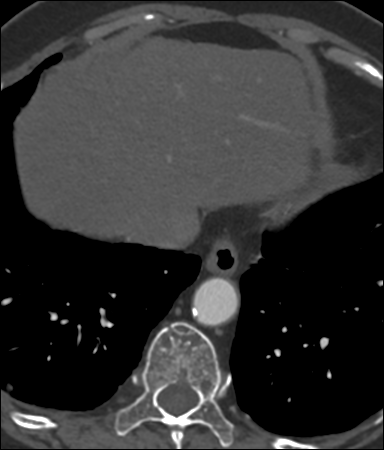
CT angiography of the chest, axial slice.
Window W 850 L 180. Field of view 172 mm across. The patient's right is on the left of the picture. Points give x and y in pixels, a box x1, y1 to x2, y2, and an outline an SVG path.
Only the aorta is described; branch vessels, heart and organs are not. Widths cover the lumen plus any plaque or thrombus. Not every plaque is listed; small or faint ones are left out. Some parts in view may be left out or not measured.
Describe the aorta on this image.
Descending aorta x1=191 y1=278 x2=239 y2=326: single lumen, without aneurysm or stenosis, 23 x 22 mm. Contrast-filled lumen: near 330 HU. Wall calcification: (x=195, y=312), on the right side.